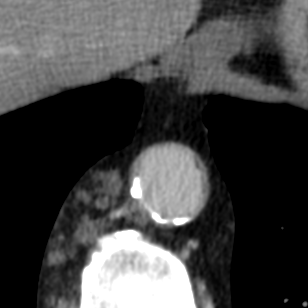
Axial CT image of the aorta.
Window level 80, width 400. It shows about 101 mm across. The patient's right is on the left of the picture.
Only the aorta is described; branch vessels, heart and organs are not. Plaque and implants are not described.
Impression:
Contrast-enhanced, venous phase. The aortic blood measures about 150 HU. No aneurysm or dissection.